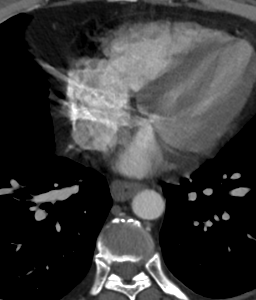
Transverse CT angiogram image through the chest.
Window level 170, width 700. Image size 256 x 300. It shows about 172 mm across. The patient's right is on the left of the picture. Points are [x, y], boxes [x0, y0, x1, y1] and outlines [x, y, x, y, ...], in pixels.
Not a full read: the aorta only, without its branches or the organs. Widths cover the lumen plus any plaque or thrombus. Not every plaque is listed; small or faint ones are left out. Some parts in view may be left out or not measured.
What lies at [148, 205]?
Contrast-filled lumen of the descending aorta.
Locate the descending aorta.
Outline [145, 191, 154, 192, 159, 196, 162, 202, 161, 211, 157, 216, 152, 218, 142, 217, 134, 210, 134, 200].
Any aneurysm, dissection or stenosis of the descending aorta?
Unremarkable.
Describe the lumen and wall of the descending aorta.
Contrast-filled lumen: near 270 HU.
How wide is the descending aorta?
Measuring 20 by 19 mm.